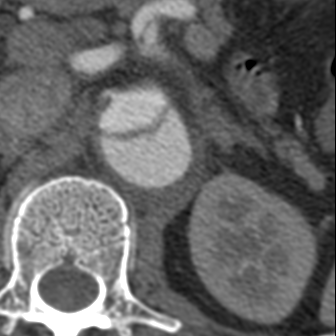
CT angiography of the aorta, axial slice.
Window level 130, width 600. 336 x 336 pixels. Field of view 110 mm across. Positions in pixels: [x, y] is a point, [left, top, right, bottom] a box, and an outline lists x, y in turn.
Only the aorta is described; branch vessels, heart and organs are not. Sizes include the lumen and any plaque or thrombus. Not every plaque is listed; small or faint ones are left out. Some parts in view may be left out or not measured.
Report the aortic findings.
Aorta [102, 92, 188, 184]: dissection, with two lumens, 33 x 26 mm. True lumen: outline [130, 92, 158, 92, 164, 104, 151, 123, 125, 131, 108, 131, 102, 126, 102, 114, 112, 106, 115, 95], on the right anterior side. False lumen: [158, 160], on the left posterior side, about 230 HU.